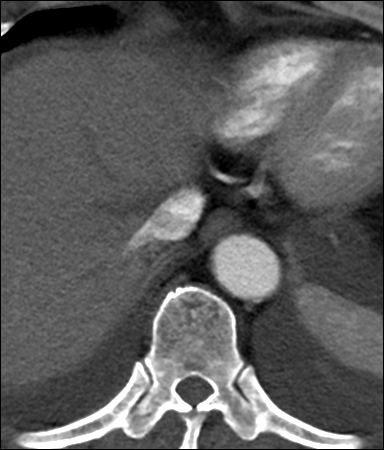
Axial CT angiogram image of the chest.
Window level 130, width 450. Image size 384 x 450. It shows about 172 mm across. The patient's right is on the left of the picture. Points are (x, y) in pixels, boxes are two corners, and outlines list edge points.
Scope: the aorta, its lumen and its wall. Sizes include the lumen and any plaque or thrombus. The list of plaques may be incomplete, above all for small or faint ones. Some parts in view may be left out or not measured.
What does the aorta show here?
Descending thoracic aorta (215, 236)-(284, 305): no aneurysm, dissection or stenosis, short axis about 28 mm (oblique cut). Non-calcified plaque or thrombus: (250, 302), on the posterior side.